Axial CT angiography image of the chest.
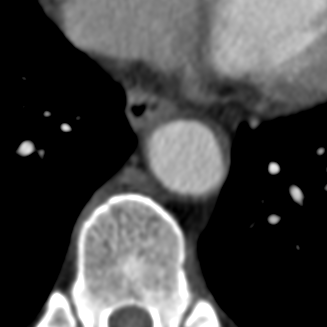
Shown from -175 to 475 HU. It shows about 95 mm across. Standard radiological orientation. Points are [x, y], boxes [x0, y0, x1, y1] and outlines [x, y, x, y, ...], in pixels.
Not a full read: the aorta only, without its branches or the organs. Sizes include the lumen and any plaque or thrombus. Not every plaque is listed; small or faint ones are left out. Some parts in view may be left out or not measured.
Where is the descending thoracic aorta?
[150, 116, 229, 193].
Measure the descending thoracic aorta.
About 23 mm across.
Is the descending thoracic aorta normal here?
No aneurysm, dissection or stenosis.
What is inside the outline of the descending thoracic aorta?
Patent lumen: about 270 HU. Non-calcified plaque or thrombus: outline [196, 116, 211, 121, 225, 135, 229, 146, 225, 169, 221, 168, 214, 132, 196, 122], on the left anterior side.